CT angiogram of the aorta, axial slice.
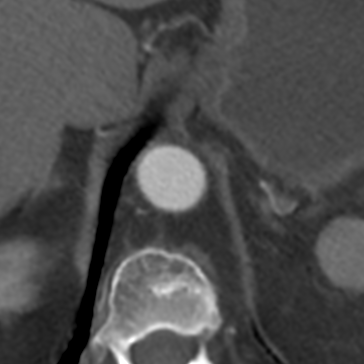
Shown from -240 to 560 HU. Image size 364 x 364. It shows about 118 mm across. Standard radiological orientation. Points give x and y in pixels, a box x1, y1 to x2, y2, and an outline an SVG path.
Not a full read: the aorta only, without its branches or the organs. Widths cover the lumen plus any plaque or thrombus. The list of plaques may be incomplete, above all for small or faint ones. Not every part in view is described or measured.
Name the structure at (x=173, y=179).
Patent lumen of the aorta.
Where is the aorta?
Outline M162 146L191 154L204 173L202 190L189 207H160L141 188L139 165L143 156Z.
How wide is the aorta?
About 21 mm across.
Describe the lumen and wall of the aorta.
Patent lumen: near 310 HU.
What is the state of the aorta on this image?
Single lumen, without aneurysm or stenosis.